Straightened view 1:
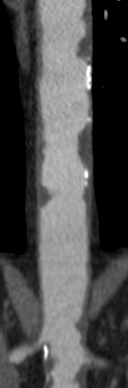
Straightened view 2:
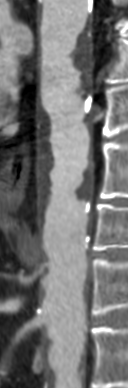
CT angiography: the aorta straightened along its center line, two perpendicular views.
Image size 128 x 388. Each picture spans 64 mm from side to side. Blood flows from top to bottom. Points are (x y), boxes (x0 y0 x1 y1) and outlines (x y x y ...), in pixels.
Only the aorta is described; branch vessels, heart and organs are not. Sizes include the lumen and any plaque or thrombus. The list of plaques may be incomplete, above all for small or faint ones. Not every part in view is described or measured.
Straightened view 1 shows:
Descending aorta: (36 0 91 123)
- finding: not aneurysmal, dissected or narrowed
- size: up to about 26 mm wide on this picture
- non-calcified plaque or thrombus: outline (85 7 88 8 90 19 90 51 85 56 78 56 78 44 86 34 87 26 82 18), about 30 HU
- wall calcification: (88 69)
Descending aorta: (37 113 91 225)
- finding: non-enhancing wall thickening beside the lumen
- size: greatest width here about 26 mm, over about 6 cm
- patent lumen: outline (85 113 88 114 89 123 77 134 79 144 77 152 83 164 84 194 82 198 86 209 85 221 41 225 40 207 46 205 52 198 48 192 49 188 42 184 44 178 41 171 45 159 42 153 45 146 43 123), near 290 HU
- wall thickening: (43 196); (84 149); (87 190)
- wall calcification: (86 174)
Aorta from the descending thoracic part to the abdominal part: (39 223 90 387)
- finding: no aneurysm, dissection or stenosis
- size: up to about 24 mm wide on this picture
- non-calcified plaque or thrombus: outline (50 356 53 357 54 364 53 368 47 371 46 360); (80 325); outline (81 365 86 366 83 387 79 387 75 380)
- wall calcification: (45 349)
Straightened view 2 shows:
Descending aorta: (38 0 92 125)
- finding: not aneurysmal, dissected or narrowed
- size: up to about 25 mm wide on this picture
- patent lumen: (59 34)
- non-calcified plaque or thrombus: (44 118); (81 56)
- wall calcification: (88 103); (90 0)
Descending aorta: (37 111 92 225)
- finding: non-enhancing wall thickening beside a narrowed lumen
- size: up to about 26 mm wide on this picture, over about 6 cm
- patent lumen: (70 145)
- wall thickening: (45 159); (83 193)
- wall calcification: (87 207)
Aorta from the descending thoracic part to the abdominal part: (36 223 90 387)
- finding: no aneurysm, dissection or stenosis
- size: up to about 23 mm wide on this picture
- non-calcified plaque or thrombus: (47 344); (49 374)
- wall calcification: (39 311); (87 239)
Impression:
Non-enhancing wall thickening of the descending aorta. Calcified and non-calcified wall material.